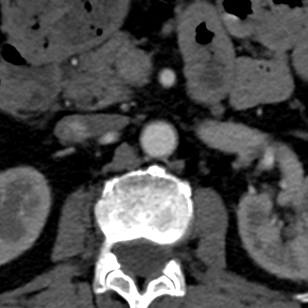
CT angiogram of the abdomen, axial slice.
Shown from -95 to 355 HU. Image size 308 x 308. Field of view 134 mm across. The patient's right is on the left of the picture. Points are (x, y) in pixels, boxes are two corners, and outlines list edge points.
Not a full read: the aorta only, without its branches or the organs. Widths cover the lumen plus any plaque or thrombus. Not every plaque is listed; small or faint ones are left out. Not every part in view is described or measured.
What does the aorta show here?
Abdominal aorta: (138, 119)-(178, 155)
- finding: single lumen, without aneurysm or stenosis
- size: about 17 mm across
- contrast-filled lumen: outline (152, 125) (167, 125) (170, 128) (173, 143) (169, 152) (155, 155) (148, 152) (144, 146) (142, 138)